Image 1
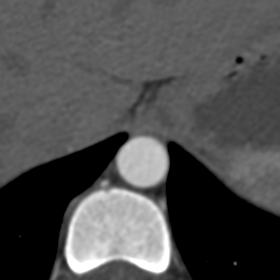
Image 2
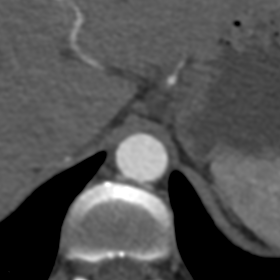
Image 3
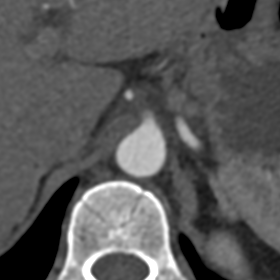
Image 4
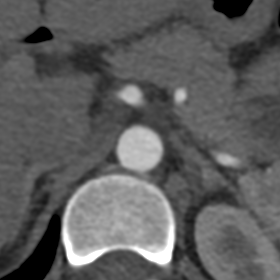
Consecutive axial CT angiogram images running from head to feet.
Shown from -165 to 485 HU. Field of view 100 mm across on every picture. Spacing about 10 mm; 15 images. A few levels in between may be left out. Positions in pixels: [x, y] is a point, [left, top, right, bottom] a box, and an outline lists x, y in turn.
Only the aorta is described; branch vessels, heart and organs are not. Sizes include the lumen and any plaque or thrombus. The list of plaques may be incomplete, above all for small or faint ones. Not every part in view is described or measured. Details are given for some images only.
Image 2. Aorta outline [133, 134, 148, 134, 165, 149, 165, 169, 154, 180, 127, 178, 117, 164, 119, 144]: unremarkable, 19 x 17 mm.
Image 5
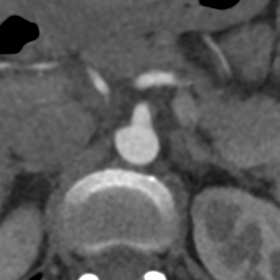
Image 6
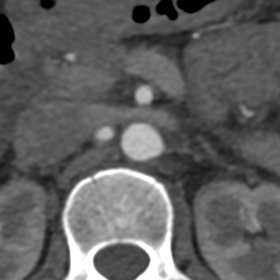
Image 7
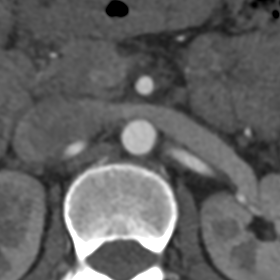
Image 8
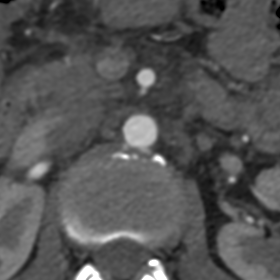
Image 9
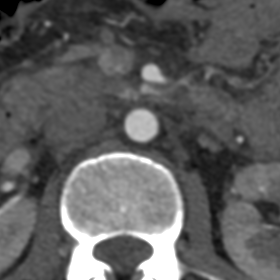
Image 5. Aorta outline [136, 114, 146, 114, 150, 118, 150, 127, 158, 141, 156, 154, 145, 163, 131, 163, 116, 146, 116, 133, 129, 127]: normal, 18 x 15 mm.
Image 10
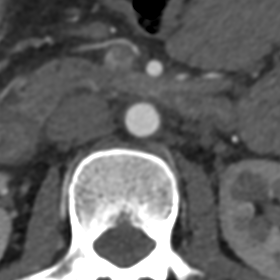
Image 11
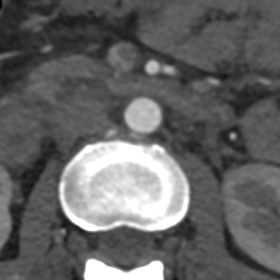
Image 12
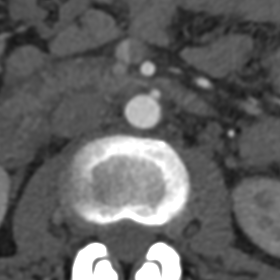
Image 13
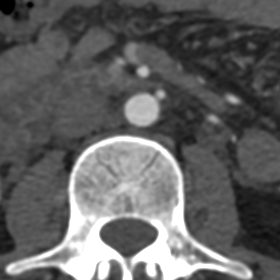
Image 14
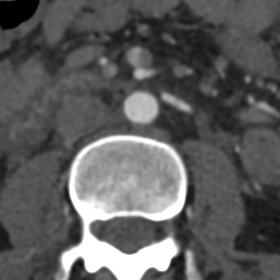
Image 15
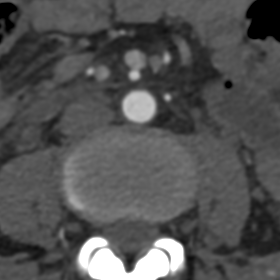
Image 13. Abdominal aorta outline [135, 95, 150, 95, 158, 103, 158, 114, 150, 124, 135, 124, 127, 118, 125, 105]: unremarkable, measuring 12 by 11 mm.
Conclusion:
Normal aorta on these images.